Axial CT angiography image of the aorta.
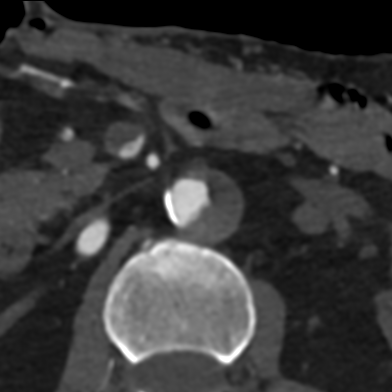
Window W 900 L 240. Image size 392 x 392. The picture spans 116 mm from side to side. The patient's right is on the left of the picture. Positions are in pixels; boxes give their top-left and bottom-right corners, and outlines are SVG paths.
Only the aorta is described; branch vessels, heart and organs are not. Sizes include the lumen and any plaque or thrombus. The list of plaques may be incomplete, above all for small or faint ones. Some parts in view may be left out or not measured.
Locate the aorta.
x1=171 y1=170 x2=243 y2=240.
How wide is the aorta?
22 x 20 mm.
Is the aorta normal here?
Dissected, with a true and a false lumen.
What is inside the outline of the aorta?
True lumen: (x=185, y=192), along the right wall, about 490 HU. False lumen: outline M204 170L228 177L241 192L243 201L236 225L212 240L194 237L179 224L182 214L205 185L198 177Z, near 70 HU.